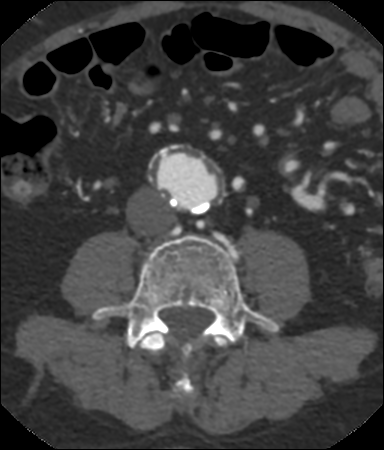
CT angiography of the abdomen, axial slice.
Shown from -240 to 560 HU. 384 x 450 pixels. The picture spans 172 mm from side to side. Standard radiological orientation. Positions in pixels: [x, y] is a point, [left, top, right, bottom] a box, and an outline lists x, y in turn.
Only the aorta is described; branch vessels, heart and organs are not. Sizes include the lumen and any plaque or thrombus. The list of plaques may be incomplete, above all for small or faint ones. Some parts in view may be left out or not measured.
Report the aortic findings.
Abdominal aorta outline [173, 144, 185, 144, 196, 149, 218, 168, 222, 178, 222, 191, 216, 203, 206, 212, 186, 215, 175, 210, 149, 182, 149, 162, 152, 157]: aneurysmal dilatation, 36 x 28 mm. Lumen: outline [174, 153, 185, 153, 191, 158, 201, 159, 207, 172, 215, 176, 214, 198, 186, 209, 177, 207, 177, 200, 165, 188, 158, 188, 159, 162, 164, 156], about 370 HU. Non-calcified plaque or thrombus: outline [153, 162, 158, 162, 156, 185, 152, 184, 150, 176], on the right side; outline [178, 144, 190, 146, 202, 153, 202, 156, 197, 158, 180, 152], on the anterior side; [208, 163], on the left anterior side. Wall calcification: [173, 202], on the right posterior side; [202, 208], along the left posterior wall.